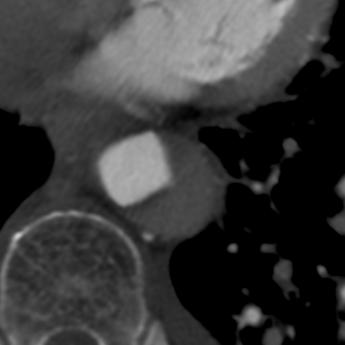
Transverse CT angiogram image through the chest.
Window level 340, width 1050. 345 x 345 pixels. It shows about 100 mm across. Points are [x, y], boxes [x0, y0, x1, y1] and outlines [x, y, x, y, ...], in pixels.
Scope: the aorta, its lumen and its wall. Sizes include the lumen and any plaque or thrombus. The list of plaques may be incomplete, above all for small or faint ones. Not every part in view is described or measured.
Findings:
Descending aorta outline [142, 133, 182, 144, 208, 168, 210, 200, 191, 224, 154, 228, 108, 194, 98, 161, 113, 144]: dissection, about 25 mm wide, cut at a slant. True lumen: [133, 169], on the right anterior side, near 500 HU. Non-calcified wall material: [182, 199], along the left posterior wall, about 100 HU.
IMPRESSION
Dissection of the descending aorta.